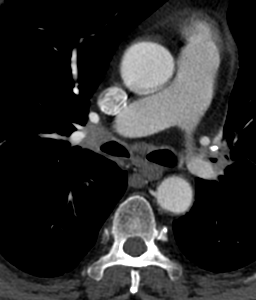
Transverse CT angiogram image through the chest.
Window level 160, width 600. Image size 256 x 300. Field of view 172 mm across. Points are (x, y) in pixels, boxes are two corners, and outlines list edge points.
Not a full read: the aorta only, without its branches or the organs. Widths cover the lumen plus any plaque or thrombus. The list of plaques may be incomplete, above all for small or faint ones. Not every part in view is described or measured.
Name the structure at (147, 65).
Lumen of the ascending aorta.
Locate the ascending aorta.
(122, 43)-(172, 93).
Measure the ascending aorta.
About 34 mm across.
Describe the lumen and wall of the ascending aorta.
Lumen: near 290 HU.
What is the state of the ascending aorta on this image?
No aneurysm, dissection or stenosis.
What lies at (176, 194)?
Lumen of the descending aorta.
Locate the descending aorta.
(158, 179)-(191, 214).
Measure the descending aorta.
About 24 mm across.
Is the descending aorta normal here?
Not aneurysmal, dissected or narrowed.
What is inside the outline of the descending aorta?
Lumen: about 270 HU.